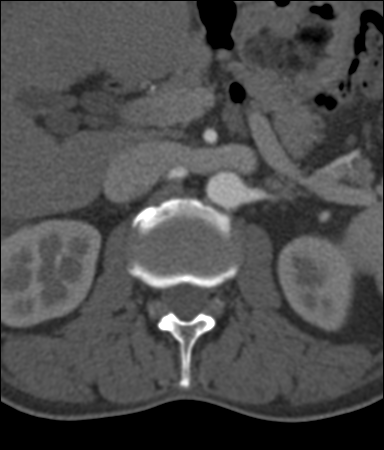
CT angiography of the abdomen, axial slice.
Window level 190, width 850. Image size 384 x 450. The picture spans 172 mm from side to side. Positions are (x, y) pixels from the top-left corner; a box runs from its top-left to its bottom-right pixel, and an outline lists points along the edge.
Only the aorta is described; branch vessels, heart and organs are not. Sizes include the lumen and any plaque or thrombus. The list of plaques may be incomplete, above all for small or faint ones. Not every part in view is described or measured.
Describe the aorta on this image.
Abdominal aorta: outline (217, 173) (233, 173) (245, 185) (245, 200) (242, 203) (235, 207) (223, 207) (207, 197) (209, 180)
- finding: no aneurysm, dissection or stenosis
- size: measuring 18 by 16 mm